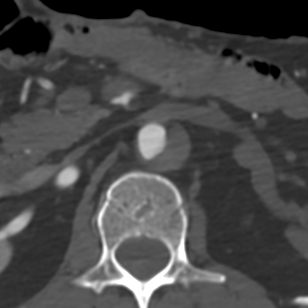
CT angiography of the aorta, axial slice.
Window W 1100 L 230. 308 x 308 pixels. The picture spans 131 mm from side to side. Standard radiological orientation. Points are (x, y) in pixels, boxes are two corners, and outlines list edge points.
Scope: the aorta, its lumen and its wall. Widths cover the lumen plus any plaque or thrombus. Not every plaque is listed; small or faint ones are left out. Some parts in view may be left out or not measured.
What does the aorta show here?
Aorta outline (158, 121) (174, 121) (180, 124) (188, 135) (188, 151) (185, 157) (173, 166) (150, 166) (139, 153) (139, 132) (147, 124): dissected, with a true and a false lumen, measuring 22 by 20 mm. True lumen: outline (150, 123) (158, 124) (164, 129) (164, 145) (161, 151) (151, 158) (144, 158) (139, 148) (139, 132), on the right side. False lumen: outline (159, 121) (174, 121) (180, 124) (188, 135) (188, 151) (185, 157) (173, 166) (153, 167) (144, 161) (151, 159) (164, 148) (165, 129) (159, 125), on the left side, near 60 HU.